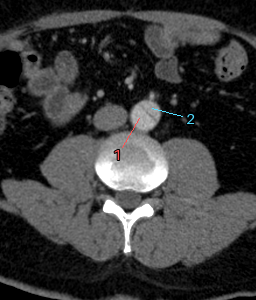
CT angiogram of the abdomen, axial slice.
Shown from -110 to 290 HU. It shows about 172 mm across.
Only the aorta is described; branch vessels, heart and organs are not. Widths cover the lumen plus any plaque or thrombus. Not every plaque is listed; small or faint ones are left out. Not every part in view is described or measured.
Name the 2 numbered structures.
1. False lumen of the abdominal aorta.
2. True lumen of the abdominal aorta.
Dissection of the abdominal aorta.